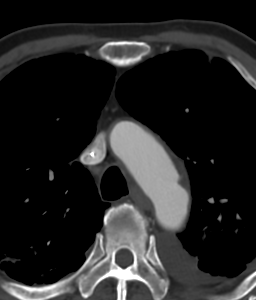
Axial CT angiogram image of the upper chest.
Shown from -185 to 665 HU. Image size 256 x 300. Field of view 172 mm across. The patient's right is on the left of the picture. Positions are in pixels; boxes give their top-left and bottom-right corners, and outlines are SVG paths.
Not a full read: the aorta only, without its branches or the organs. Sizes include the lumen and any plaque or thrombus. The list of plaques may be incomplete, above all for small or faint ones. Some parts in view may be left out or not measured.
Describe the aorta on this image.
Aortic arch outline M119 121L139 123L164 148L168 149L176 157L183 168L188 179L189 200L186 216L178 229H166L158 222L154 214V207L151 200L144 194L142 188L129 173L124 164L114 154L109 142V133L113 126Z: no aneurysm, dissection or stenosis, seen along its length, about 31 mm in width. Patent lumen: about 370 HU. Non-calcified wall material: outline M166 149L176 157L183 168L188 179L187 189L178 182L180 180V175Z.